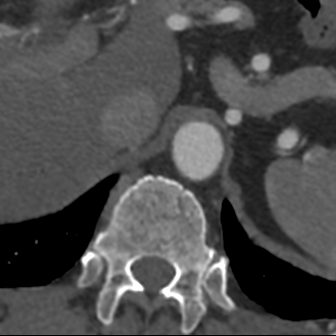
CT angiography of the aorta, axial slice.
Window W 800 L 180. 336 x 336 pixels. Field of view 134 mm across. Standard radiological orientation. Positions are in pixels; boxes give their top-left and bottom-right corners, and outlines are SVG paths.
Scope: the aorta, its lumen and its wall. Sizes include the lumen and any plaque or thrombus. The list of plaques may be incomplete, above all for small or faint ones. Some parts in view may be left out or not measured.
FINDINGS
Aorta outline M190 123L210 125L219 136V160L212 171L201 178H192L186 174L176 161L174 152L176 135Z: no aneurysm, dissection or stenosis, measuring 22 by 19 mm.
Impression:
No aneurysm, dissection or stenosis here.